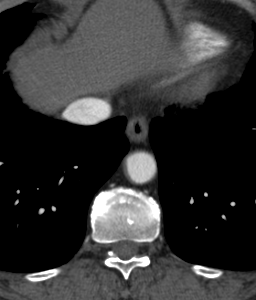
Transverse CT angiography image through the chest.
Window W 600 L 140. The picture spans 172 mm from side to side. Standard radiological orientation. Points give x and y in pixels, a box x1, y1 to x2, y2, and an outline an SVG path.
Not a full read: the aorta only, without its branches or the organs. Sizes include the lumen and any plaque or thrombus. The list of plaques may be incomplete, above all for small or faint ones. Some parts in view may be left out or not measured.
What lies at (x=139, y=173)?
Patent lumen of the descending aorta.
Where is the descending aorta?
x1=126 y1=153 x2=155 y2=183.
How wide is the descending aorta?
About 21 mm across.
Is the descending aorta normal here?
Not aneurysmal, dissected or narrowed.
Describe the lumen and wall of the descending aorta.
Patent lumen: about 300 HU.